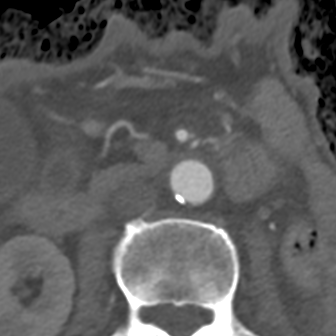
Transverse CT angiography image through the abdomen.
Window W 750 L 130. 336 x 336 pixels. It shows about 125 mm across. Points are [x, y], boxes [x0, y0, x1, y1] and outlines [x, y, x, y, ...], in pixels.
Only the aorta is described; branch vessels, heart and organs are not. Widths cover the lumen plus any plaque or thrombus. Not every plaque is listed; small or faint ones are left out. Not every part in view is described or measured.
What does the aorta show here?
Abdominal aorta outline [185, 154, 205, 158, 216, 174, 214, 191, 204, 202, 196, 205, 176, 202, 166, 190, 168, 165]: not aneurysmal, dissected or narrowed, diameter about 19 mm. Patent lumen: outline [187, 159, 195, 159, 210, 170, 212, 191, 201, 203, 185, 201, 181, 194, 174, 193, 170, 185, 170, 172, 177, 163], near 280 HU. Calcified plaque: [179, 198], on the right posterior side.